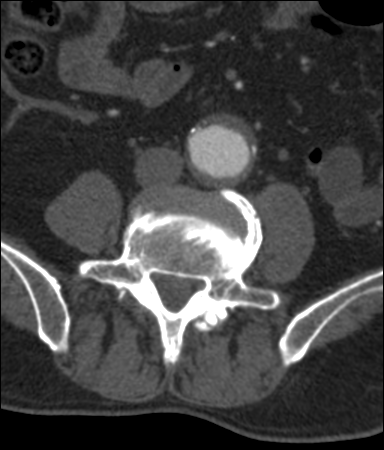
Transverse CT angiography image through the abdomen.
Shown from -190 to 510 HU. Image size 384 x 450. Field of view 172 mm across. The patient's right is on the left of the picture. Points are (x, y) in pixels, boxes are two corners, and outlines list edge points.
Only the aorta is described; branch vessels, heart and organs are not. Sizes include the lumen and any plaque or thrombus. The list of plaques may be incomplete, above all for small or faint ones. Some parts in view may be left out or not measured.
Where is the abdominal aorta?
(186, 114)-(255, 186).
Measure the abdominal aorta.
32 x 31 mm.
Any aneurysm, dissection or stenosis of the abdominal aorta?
Aneurysm.
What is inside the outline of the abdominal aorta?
Contrast-filled lumen: (219, 151), near 260 HU. Non-calcified plaque or thrombus: (231, 123).